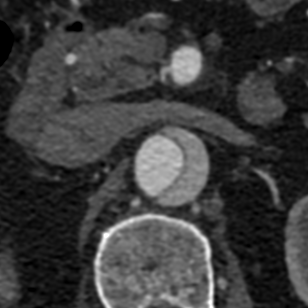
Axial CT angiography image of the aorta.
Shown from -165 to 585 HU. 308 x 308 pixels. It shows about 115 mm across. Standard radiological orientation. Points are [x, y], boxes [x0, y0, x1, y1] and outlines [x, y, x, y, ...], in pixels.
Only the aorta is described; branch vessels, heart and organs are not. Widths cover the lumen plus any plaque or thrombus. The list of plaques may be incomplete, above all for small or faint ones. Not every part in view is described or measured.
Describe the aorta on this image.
Aorta [135, 130, 207, 204]: dissected, with a true and a false lumen, 28 x 27 mm. True lumen: [159, 163], along the right wall. False lumen: outline [174, 130, 183, 130, 200, 141, 207, 159, 207, 172, 203, 185, 191, 199, 178, 204, 163, 204, 173, 185, 178, 180, 187, 180, 182, 176, 188, 168, 187, 149, 176, 136, 170, 135], on the left side, about 230 HU.